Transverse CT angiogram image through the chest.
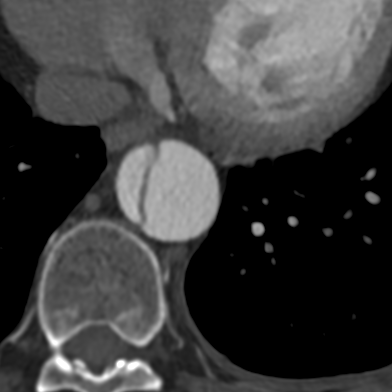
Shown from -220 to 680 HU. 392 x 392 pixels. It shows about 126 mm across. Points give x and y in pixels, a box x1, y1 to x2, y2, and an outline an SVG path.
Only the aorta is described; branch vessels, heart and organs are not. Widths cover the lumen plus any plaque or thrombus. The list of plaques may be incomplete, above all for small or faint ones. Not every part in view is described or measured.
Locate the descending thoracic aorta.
Outline M165 139L181 141L197 150L211 164L218 182V207L214 217L197 236L183 241H163L150 236L125 213L116 192V178L125 156L139 146H154Z.
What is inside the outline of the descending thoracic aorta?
True lumen: (x=133, y=172), along the right wall. False lumen: (x=183, y=192), on the left side, about 360 HU.
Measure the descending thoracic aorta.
About 33 mm across.
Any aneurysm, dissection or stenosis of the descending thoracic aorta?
Dissection.